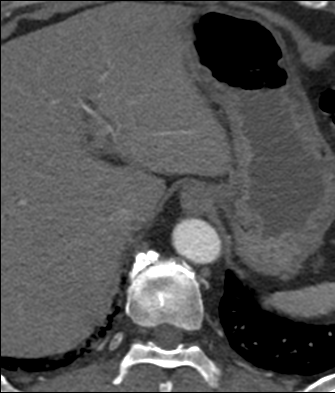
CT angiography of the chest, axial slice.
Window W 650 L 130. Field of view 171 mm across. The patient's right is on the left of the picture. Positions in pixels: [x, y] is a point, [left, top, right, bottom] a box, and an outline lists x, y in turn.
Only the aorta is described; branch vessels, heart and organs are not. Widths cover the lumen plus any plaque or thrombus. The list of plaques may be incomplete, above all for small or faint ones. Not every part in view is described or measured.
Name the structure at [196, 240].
Lumen of the descending aorta.
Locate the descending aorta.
Outline [187, 220, 203, 221, 215, 232, 219, 241, 219, 249, 210, 261, 195, 261, 186, 257, 174, 244, 174, 231].
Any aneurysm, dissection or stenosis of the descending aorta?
No aneurysm, dissection or stenosis.
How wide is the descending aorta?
Short axis about 20 mm (oblique cut).
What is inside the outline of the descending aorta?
Lumen: about 280 HU.